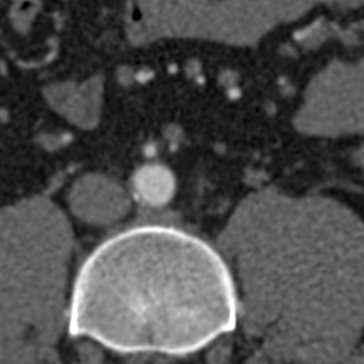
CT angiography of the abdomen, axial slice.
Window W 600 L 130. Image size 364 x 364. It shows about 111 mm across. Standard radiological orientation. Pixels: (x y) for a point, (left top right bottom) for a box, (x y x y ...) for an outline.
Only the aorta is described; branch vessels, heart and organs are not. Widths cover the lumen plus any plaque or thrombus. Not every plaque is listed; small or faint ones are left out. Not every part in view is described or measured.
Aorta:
Abdominal aorta (130 165 173 204): normal, diameter about 13 mm.
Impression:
Normal aorta here.